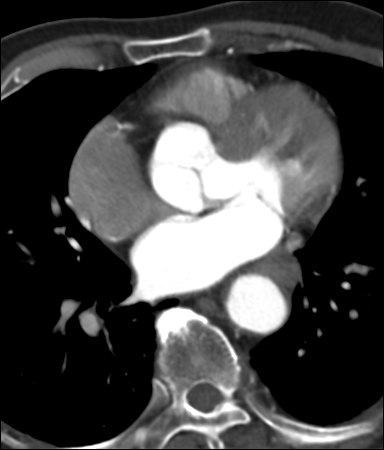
Transverse CT angiography image through the chest.
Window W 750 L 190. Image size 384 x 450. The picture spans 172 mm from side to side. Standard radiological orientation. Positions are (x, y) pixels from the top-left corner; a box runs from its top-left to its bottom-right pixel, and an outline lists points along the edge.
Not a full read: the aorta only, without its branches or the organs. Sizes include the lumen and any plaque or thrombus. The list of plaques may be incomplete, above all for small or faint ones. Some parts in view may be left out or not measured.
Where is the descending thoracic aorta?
Outline (243, 275) (266, 276) (281, 293) (285, 303) (285, 317) (275, 329) (255, 332) (239, 326) (230, 317) (227, 310) (228, 296) (233, 283).
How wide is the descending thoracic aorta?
Diameter about 26 mm.
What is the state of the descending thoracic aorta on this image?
Single lumen, without aneurysm or stenosis.
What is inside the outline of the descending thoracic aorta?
Contrast-filled lumen: about 560 HU.